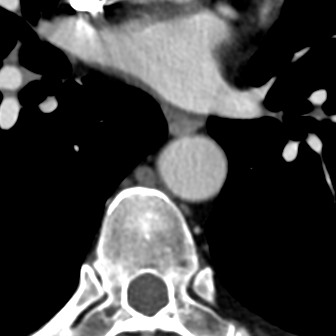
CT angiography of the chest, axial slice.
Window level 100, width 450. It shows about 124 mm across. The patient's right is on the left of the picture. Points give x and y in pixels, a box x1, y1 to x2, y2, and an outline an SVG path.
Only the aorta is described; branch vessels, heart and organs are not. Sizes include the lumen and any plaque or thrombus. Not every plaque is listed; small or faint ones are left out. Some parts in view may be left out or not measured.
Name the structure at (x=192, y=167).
Patent lumen of the descending aorta.
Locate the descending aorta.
x1=160 y1=138 x2=223 y2=197.
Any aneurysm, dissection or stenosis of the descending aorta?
Single lumen, without aneurysm or stenosis.
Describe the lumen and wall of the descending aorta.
Patent lumen: about 190 HU.
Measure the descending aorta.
Diameter about 23 mm.